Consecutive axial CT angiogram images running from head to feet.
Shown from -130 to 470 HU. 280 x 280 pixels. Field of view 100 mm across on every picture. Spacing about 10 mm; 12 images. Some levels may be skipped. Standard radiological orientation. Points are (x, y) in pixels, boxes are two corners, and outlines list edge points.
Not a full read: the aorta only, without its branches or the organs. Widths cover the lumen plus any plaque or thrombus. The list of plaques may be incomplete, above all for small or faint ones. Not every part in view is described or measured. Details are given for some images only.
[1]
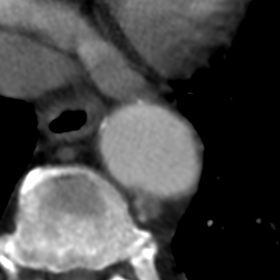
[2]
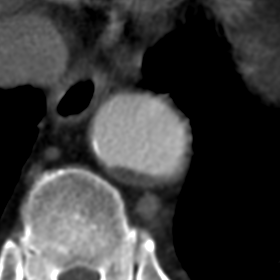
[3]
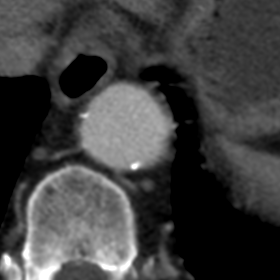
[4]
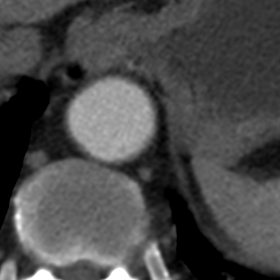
Image 2. Descending thoracic aorta outline (139, 94) (171, 103) (183, 115) (189, 130) (189, 154) (183, 170) (172, 181) (156, 187) (134, 187) (122, 183) (107, 170) (100, 155) (100, 118) (105, 108) (119, 96): mildly dilated, about 34 mm across. Non-calcified plaque or thrombus: (131, 177), along the posterior wall.
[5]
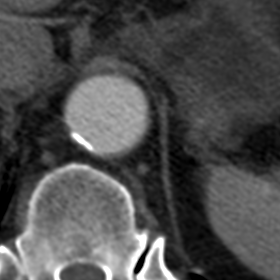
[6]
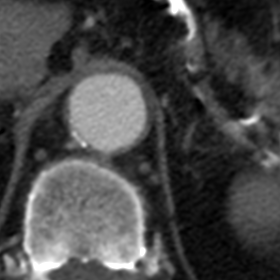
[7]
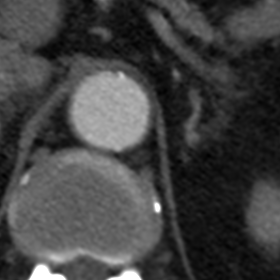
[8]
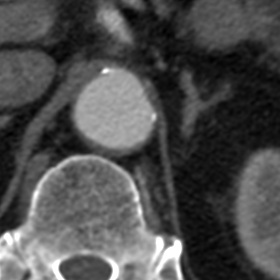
Image 7. Aorta outline (98, 72) (130, 75) (146, 95) (146, 130) (127, 153) (95, 146) (81, 136) (75, 109) (77, 87): no aneurysm, dissection or stenosis, about 28 mm across.
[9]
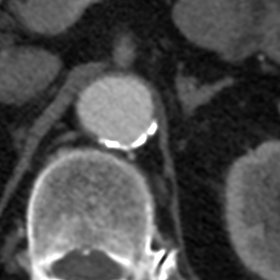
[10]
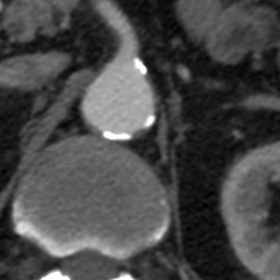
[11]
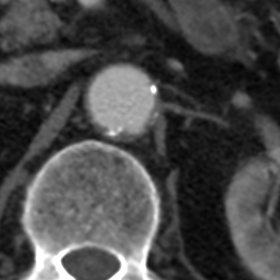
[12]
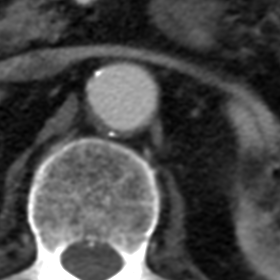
Image 11. Aorta outline (111, 66) (130, 66) (159, 87) (157, 117) (134, 138) (107, 138) (88, 119) (88, 87): no aneurysm, dissection or stenosis, 27 x 26 mm. Non-calcified plaque or thrombus: (123, 136), on the posterior side. Calcified plaque: (153, 89), along the left wall.
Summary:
Dilatation of the descending thoracic aorta, seen on image 1. Mild dilatation of the aorta, seen from images 6 to 8. No dissection or stenosis on these images. Calcified plaque and non-calcified plaque or thrombus.